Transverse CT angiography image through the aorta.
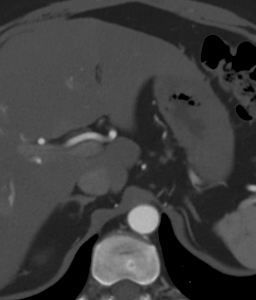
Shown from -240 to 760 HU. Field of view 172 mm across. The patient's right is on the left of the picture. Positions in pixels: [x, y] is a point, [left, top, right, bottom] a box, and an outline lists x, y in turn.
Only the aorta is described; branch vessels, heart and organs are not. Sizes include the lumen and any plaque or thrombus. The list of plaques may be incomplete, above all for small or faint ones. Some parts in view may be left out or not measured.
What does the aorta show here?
Aorta: [128, 204, 158, 234]
- finding: no aneurysm, dissection or stenosis
- size: measuring 21 by 21 mm
- lumen: near 470 HU